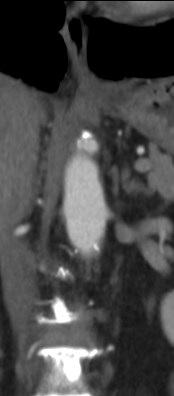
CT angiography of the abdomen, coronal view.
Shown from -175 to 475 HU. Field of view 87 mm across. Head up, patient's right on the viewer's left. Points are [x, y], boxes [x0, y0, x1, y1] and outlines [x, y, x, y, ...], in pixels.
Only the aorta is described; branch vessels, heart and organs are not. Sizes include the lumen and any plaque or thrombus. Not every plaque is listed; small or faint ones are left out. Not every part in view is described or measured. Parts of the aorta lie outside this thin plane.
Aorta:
Abdominal aorta [64, 133, 107, 252]: single lumen, without aneurysm or stenosis, greatest width here about 20 mm. Wall calcification: [85, 135].
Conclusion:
No aneurysm, dissection or stenosis here. Aortic wall calcification.